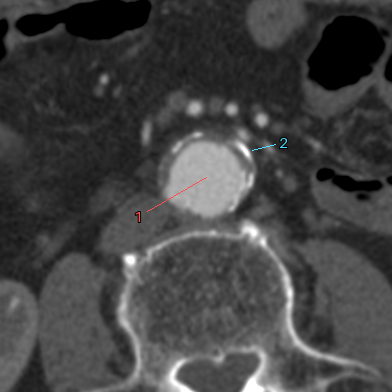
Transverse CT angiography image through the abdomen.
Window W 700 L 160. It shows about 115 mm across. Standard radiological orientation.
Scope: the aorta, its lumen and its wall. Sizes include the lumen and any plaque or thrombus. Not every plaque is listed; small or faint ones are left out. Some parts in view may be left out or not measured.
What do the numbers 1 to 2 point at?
1. Patent lumen of the abdominal aorta.
2. Wall calcification in the abdominal aorta.
Mild dilatation of the abdominal aorta. Atherosclerosis, with calcified plaque and non-calcified plaque or thrombus.